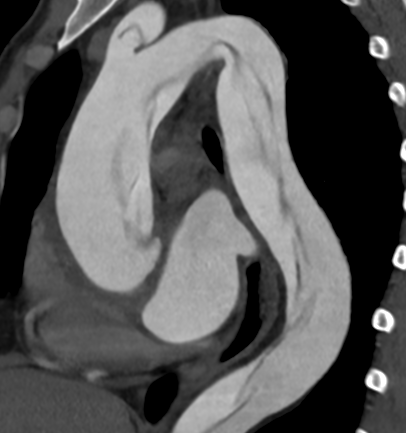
CT angiogram, oblique sagittal view along the aortic arch.
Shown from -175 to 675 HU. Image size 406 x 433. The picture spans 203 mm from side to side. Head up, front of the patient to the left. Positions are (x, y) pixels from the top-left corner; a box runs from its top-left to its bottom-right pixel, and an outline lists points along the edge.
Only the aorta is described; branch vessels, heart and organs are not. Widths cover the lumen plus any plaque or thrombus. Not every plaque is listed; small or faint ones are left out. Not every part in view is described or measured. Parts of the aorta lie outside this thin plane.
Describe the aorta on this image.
Aorta from the ascending part to the diaphragm (56, 16)-(349, 432): dissected, with a true and a false lumen, up to about 47 mm wide on this picture. True lumen: outline (171, 71) (187, 79) (150, 141) (150, 232) (127, 239) (125, 231) (131, 226) (116, 215) (124, 210) (115, 195) (125, 193) (113, 170) (111, 151) (123, 140) (118, 134) (129, 126) (146, 125) (150, 130) (152, 117) (144, 110) (164, 86) (162, 80) (168, 84) (178, 79); outline (258, 358) (260, 361) (255, 366) (257, 371) (248, 377) (258, 387) (258, 392) (253, 393) (252, 398) (244, 400) (237, 407) (212, 419) (209, 422) (213, 425) (212, 429) (208, 428) (204, 432) (173, 432) (182, 414) (205, 390); outline (221, 74) (254, 74) (265, 83) (272, 115) (263, 116) (257, 128) (260, 151) (275, 165) (279, 207) (284, 216) (294, 215) (284, 221) (294, 223) (307, 257) (295, 262) (294, 286) (312, 293) (311, 300) (297, 301) (293, 332) (283, 271) (230, 173) (217, 105). False lumen: (90, 201), about 390 HU.
The ascending aorta is involved: Stanford type A.